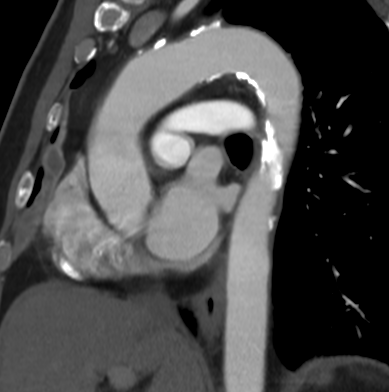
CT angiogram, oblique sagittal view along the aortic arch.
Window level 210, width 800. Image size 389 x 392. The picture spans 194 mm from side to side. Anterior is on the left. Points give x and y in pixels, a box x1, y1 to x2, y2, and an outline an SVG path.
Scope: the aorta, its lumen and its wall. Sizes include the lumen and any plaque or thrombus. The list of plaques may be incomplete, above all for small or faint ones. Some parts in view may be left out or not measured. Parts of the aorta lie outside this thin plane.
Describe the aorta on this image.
Aorta from the ascending part to the descending thoracic part outline M217 19L222 28H247L268 38L298 81L294 141L270 240L261 391H227L225 384L229 243L267 117L253 88L234 75L196 82L142 124L138 145L145 175L88 171L94 123L129 61L161 38L183 41L193 28Z: single lumen, without aneurysm or stenosis, up to about 28 mm wide on this picture. Non-calcified plaque or thrombus: (x=255, y=165); outline M276 200L279 201V210L275 216L272 214V208Z. Calcified plaque: (x=160, y=43); (x=194, y=32); (x=217, y=24); (x=244, y=76); (x=266, y=147); (x=270, y=222).